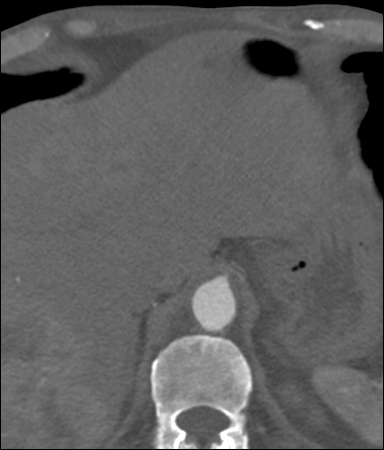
CT angiogram of the aorta, axial slice.
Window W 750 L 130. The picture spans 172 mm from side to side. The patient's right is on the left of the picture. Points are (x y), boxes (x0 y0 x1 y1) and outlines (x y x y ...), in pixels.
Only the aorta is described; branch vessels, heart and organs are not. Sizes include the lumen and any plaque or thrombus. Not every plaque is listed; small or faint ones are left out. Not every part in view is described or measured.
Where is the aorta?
(188 279 234 330).
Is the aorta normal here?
Not aneurysmal, dissected or narrowed.
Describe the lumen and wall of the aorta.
Contrast-filled lumen: about 280 HU.
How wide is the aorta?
About 22 mm across.